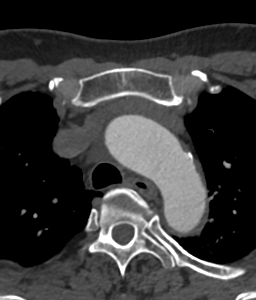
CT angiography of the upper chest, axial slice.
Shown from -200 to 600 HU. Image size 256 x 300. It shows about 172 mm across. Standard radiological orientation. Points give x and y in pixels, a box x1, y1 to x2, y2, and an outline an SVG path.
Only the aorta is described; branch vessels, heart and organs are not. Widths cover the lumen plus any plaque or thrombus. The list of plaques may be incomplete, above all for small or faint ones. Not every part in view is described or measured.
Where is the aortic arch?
Outline M123 115H138L156 122L183 143L199 164L203 174L208 213L203 226L198 231L193 234L176 235L167 230L160 213L164 199L158 186L150 178L123 165L109 151L105 143L106 129L115 118Z.
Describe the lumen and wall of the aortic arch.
Lumen: about 320 HU. Non-calcified plaque or thrombus: (x=198, y=169); (x=201, y=223). Calcified plaque: (x=190, y=155).
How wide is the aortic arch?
Cut lengthwise, about 35 mm wide.
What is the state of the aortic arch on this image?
Mild dilatation; no dissection or stenosis.